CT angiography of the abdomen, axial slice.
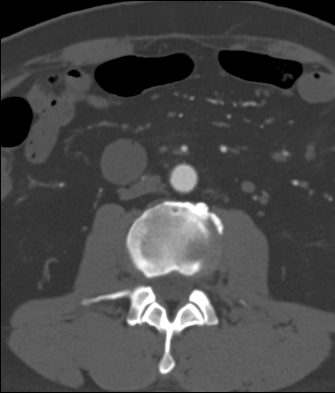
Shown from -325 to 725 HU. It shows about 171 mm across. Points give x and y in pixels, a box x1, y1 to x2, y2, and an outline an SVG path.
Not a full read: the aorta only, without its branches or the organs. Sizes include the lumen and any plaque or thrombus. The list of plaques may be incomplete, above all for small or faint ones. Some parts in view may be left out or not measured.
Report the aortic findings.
Abdominal aorta: x1=170 y1=165 x2=195 y2=190
- finding: single lumen, without aneurysm or stenosis
- size: diameter about 14 mm
- patent lumen: about 410 HU